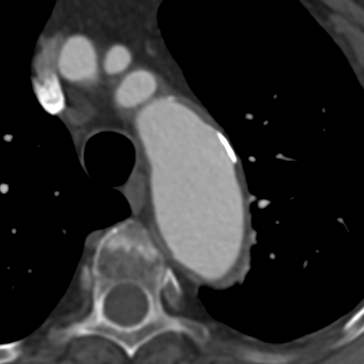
CT angiography of the upper chest, axial slice.
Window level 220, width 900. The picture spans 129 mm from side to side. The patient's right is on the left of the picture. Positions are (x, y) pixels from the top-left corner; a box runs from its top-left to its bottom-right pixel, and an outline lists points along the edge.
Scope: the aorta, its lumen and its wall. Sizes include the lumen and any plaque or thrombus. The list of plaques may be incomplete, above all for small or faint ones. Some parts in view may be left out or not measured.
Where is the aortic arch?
Outline (124, 67) (154, 73) (179, 96) (197, 103) (232, 145) (247, 187) (250, 220) (245, 264) (233, 280) (226, 283) (203, 280) (192, 270) (175, 263) (157, 241) (153, 232) (153, 165) (135, 121) (118, 110) (119, 72).
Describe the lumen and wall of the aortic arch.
Patent lumen: outline (167, 98) (203, 122) (218, 143) (220, 154) (230, 163) (228, 170) (233, 173) (239, 190) (239, 247) (226, 270) (212, 278) (203, 276) (174, 256) (157, 220) (153, 165) (140, 134) (138, 117) (154, 101), near 350 HU. Non-calcified wall material: (160, 237); outline (156, 76) (179, 96) (197, 103) (211, 119) (204, 122) (173, 97) (154, 100) (136, 119) (122, 114) (118, 110) (120, 104) (125, 107) (135, 105) (153, 93); outline (244, 210) (250, 220) (245, 264) (233, 280) (214, 283) (212, 279) (222, 275) (238, 253). Wall calcification: (230, 152).
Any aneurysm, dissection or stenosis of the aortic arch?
Not aneurysmal, dissected or narrowed.
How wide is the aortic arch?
Cut lengthwise, about 33 mm wide.